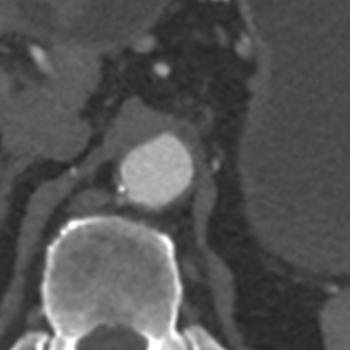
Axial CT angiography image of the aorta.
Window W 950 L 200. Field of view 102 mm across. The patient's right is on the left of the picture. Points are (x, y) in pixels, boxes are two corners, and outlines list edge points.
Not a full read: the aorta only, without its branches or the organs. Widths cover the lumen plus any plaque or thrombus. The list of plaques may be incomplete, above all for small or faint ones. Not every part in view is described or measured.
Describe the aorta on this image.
Aorta outline (160, 132) (174, 132) (186, 144) (193, 158) (193, 181) (167, 205) (146, 209) (118, 193) (120, 160) (130, 148): single lumen, without aneurysm or stenosis, 24 x 20 mm. Contrast-filled lumen: about 370 HU. Wall calcification: (122, 188), along the right posterior wall.